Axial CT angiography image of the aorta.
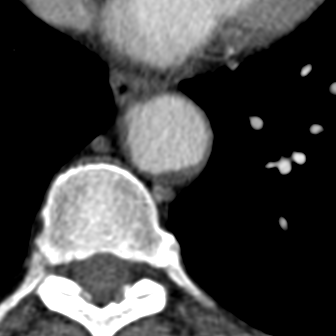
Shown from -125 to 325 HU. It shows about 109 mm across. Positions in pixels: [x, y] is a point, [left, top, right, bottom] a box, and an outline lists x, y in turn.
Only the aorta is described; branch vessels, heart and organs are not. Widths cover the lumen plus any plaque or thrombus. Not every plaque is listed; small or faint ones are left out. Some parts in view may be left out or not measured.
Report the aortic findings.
Aorta outline [149, 97, 183, 99, 210, 130, 208, 162, 189, 181, 152, 181, 124, 153, 122, 124, 128, 114]: not aneurysmal, dissected or narrowed, diameter about 29 mm. Contrast-filled lumen: outline [158, 97, 179, 97, 200, 116, 206, 143, 198, 162, 158, 173, 141, 168, 135, 162, 128, 141, 132, 121, 129, 113, 137, 105]. Non-calcified wall material: outline [205, 149, 210, 150, 208, 162, 189, 181, 158, 183, 149, 178, 150, 174, 198, 163], along the left posterior wall, about 20 HU.